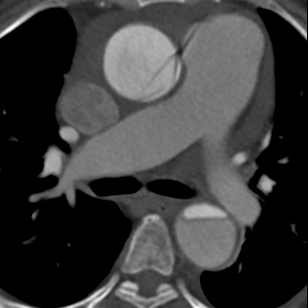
CT angiogram of the chest, axial slice.
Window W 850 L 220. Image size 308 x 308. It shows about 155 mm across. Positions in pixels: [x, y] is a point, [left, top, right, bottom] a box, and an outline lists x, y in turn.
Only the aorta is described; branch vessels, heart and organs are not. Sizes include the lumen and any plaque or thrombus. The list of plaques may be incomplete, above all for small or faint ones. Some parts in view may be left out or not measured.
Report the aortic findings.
Ascending aorta outline [128, 24, 151, 25, 167, 36, 176, 48, 176, 54, 180, 60, 179, 77, 166, 93, 156, 99, 141, 101, 120, 95, 108, 83, 104, 75, 102, 59, 105, 45, 119, 29]: dissection, diameter about 39 mm. True lumen: outline [173, 56, 180, 60, 180, 73, 175, 84, 163, 95, 153, 100, 141, 101, 140, 98, 167, 74, 167, 65], along the left posterior wall, about 290 HU. False lumen: outline [128, 24, 151, 25, 167, 36, 176, 48, 175, 53, 167, 62, 166, 74, 163, 78, 136, 100, 120, 95, 108, 83, 102, 67, 106, 43, 119, 29], near 320 HU.
Descending aorta outline [201, 202, 222, 208, 235, 228, 234, 246, 230, 256, 215, 267, 201, 267, 196, 264, 184, 254, 177, 240, 177, 217, 189, 205]: dissected, with a true and a false lumen, 34 x 29 mm. True lumen: outline [201, 202, 216, 205, 227, 215, 201, 220, 183, 211, 189, 205], on the anterior side. False lumen: [208, 243], about 210 HU.
The ascending aorta is involved: Stanford type A.